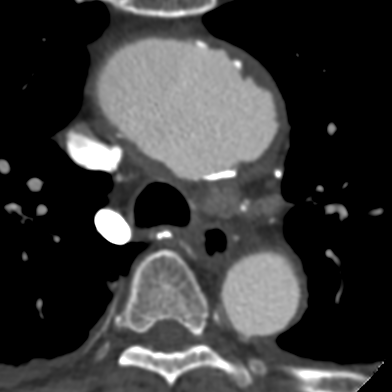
Axial CT angiogram image of the chest.
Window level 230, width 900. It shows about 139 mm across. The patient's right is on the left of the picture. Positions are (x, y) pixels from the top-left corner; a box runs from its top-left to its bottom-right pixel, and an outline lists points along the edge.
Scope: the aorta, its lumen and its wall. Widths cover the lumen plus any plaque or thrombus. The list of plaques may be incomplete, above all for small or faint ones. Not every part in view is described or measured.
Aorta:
Ascending aorta outline (164, 34) (193, 34) (222, 49) (240, 53) (254, 60) (276, 83) (283, 102) (282, 136) (274, 153) (254, 173) (232, 182) (175, 180) (153, 171) (139, 159) (130, 144) (113, 131) (113, 123) (101, 106) (101, 74) (109, 61) (127, 45): aneurysm, short axis about 50 mm (oblique cut). Non-calcified wall material: outline (132, 142) (151, 159) (163, 162) (177, 177) (174, 179) (153, 171) (132, 150), on the right posterior side; (184, 37), on the anterior side; outline (241, 55) (254, 60) (274, 80) (283, 102) (280, 142) (259, 169) (244, 178) (238, 176) (236, 164) (240, 160) (255, 160) (275, 135) (277, 123) (271, 94) (259, 88) (249, 76) (243, 79) (239, 74), on the left side. Wall calcification: (227, 174), on the posterior side; (237, 64), on the left anterior side.
Descending thoracic aorta outline (255, 247) (274, 247) (285, 253) (306, 281) (306, 301) (300, 312) (281, 329) (266, 335) (241, 333) (232, 324) (222, 300) (222, 287) (228, 272) (243, 253): mild dilatation, 32 x 29 mm. Patent lumen: near 390 HU. Non-calcified wall material: (256, 250), on the anterior side; (302, 284), on the left side.
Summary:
Aneurysm of the ascending aorta. Mild dilatation of the descending thoracic aorta. Calcified plaque and non-calcified plaque or thrombus.